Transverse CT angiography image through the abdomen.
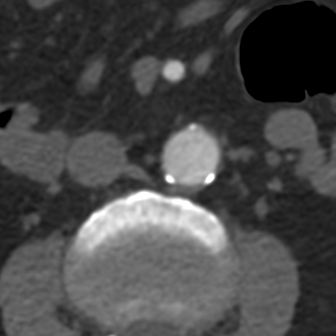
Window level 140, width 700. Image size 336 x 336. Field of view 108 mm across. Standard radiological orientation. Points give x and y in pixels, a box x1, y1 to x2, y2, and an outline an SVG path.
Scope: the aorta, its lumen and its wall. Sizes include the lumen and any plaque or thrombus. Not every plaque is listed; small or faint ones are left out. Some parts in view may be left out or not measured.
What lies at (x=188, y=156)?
Patent lumen of the abdominal aorta.
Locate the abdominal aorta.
x1=165 y1=125 x2=216 y2=193.
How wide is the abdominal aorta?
About 17 mm wide, cut at a slant.
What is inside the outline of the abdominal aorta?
Patent lumen: (x=188, y=156). Non-calcified wall material: (x=190, y=188), on the posterior side, about 60 HU. Calcified plaque: (x=169, y=178), on the right posterior side; (x=210, y=178), on the left posterior side.
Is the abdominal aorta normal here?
No aneurysm, dissection or stenosis.